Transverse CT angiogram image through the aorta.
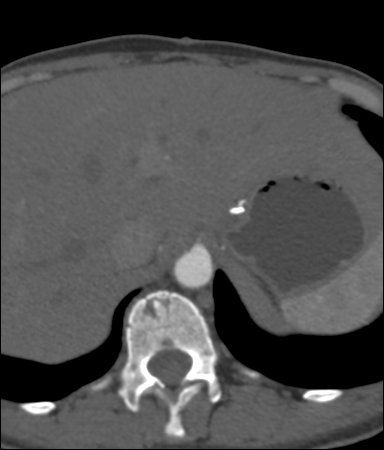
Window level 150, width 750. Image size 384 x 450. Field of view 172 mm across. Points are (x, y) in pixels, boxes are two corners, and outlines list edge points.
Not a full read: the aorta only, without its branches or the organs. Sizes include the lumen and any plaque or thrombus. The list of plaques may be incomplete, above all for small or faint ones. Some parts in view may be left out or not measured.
FINDINGS
Aorta outline (195, 245) (202, 245) (209, 254) (210, 277) (204, 284) (191, 287) (177, 279) (176, 262): unremarkable, measuring 19 by 16 mm. Contrast-filled lumen: about 310 HU.
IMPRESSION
Normal aorta here.